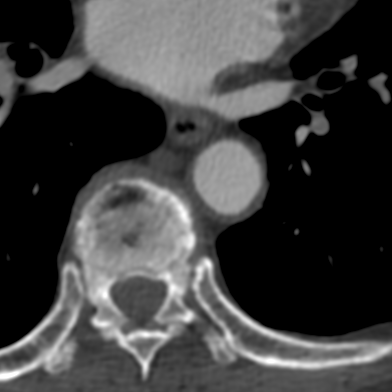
Axial CT angiography image of the chest.
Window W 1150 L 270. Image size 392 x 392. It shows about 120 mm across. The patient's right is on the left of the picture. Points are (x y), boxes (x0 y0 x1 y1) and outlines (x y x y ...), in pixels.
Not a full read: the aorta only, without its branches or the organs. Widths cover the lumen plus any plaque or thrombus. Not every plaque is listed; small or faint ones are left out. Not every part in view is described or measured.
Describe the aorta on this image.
Descending aorta (198 143 258 211): single lumen, without aneurysm or stenosis, diameter about 20 mm.